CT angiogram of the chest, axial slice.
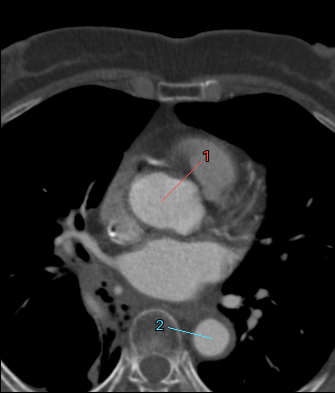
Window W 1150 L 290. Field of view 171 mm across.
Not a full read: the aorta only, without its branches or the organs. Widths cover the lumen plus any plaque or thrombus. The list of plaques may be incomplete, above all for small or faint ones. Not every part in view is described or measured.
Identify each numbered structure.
1. Patent lumen of the proximal ascending aorta.
2. Patent lumen of the descending thoracic aorta.
No dissection or stenosis here. Atherosclerosis, with non-calcified plaque or thrombus.